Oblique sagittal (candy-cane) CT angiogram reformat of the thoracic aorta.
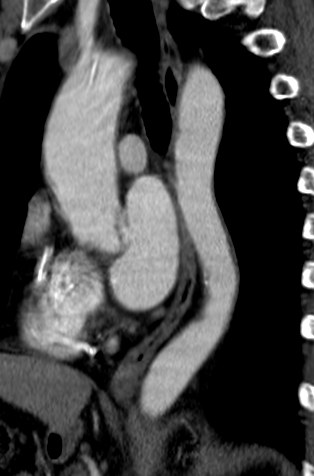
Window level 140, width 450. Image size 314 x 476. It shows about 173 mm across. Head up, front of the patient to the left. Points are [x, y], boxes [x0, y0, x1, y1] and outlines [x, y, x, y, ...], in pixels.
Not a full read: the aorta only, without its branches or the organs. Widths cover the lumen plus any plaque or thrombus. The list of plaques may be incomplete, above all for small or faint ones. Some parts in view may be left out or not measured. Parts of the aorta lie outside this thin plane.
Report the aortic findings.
Ascending aorta [44, 50, 128, 242]: borderline calibre; not dissected or narrowed, up to about 37 mm wide on this picture.
Descending aorta outline [193, 68, 210, 73, 221, 93, 209, 188, 237, 267, 220, 334, 169, 405, 154, 415, 143, 408, 149, 375, 143, 372, 151, 371, 162, 347, 185, 331, 203, 300, 211, 298, 209, 275, 197, 264, 200, 252, 176, 187, 179, 96]: single lumen, without aneurysm or stenosis, greatest width here about 23 mm. Non-calcified plaque or thrombus: outline [204, 299, 210, 300, 205, 307, 205, 316, 201, 321, 190, 323, 189, 327, 185, 328, 197, 311, 200, 310, 198, 307, 203, 305]; [201, 263]; outline [229, 254, 233, 254, 235, 257, 236, 273, 234, 273].